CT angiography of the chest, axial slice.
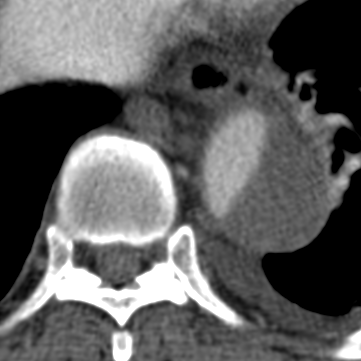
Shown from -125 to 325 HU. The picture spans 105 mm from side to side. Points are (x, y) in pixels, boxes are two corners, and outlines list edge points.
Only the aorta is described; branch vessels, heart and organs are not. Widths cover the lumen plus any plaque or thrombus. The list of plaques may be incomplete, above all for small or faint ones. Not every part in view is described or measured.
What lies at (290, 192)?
False lumen of the descending aorta.
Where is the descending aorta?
Outline (242, 114) (257, 114) (300, 127) (322, 147) (329, 161) (329, 206) (322, 220) (291, 244) (243, 244) (229, 237) (205, 206) (203, 167) (212, 142).
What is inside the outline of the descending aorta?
True lumen: (230, 180), along the right anterior wall. False lumen: (290, 192), along the left posterior wall, near 30 HU. Non-calcified plaque or thrombus: outline (253, 166) (258, 169) (244, 204) (220, 228) (212, 220) (210, 210) (216, 210) (218, 215) (226, 211), on the right posterior side; (267, 130), on the anterior side.
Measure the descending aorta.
39 x 38 mm.
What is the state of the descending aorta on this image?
Dissection.